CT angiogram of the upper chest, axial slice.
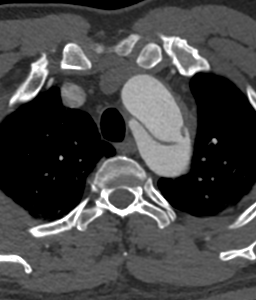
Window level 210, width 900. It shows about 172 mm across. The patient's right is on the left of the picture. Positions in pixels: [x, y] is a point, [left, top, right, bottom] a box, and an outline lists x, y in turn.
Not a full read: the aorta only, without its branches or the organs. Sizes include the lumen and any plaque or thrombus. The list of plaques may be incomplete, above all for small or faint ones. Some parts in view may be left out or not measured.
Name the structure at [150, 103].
True lumen of the aortic arch.
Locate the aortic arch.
[122, 75, 189, 175].
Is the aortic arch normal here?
Partly dissected.
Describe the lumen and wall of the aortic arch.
True lumen: [150, 103], about 360 HU. False lumen: outline [139, 127, 142, 127, 154, 141, 165, 146, 175, 145, 182, 136, 186, 136, 185, 131, 187, 131, 189, 155, 185, 167, 178, 174, 159, 174, 146, 163, 140, 153, 132, 130], near 340 HU.
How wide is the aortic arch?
Cut lengthwise, about 34 mm wide.